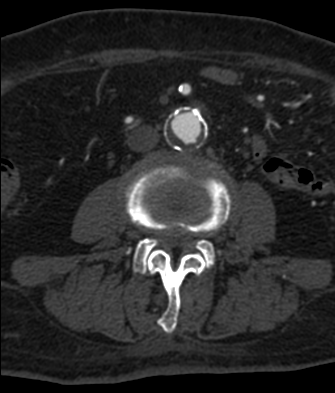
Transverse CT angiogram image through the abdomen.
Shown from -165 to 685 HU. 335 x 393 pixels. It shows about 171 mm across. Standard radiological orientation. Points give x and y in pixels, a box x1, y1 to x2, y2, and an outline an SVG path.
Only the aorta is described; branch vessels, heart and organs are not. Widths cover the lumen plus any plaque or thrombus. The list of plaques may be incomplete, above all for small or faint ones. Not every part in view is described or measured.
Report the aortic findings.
Abdominal aorta x1=164 y1=107 x2=207 y2=150: wall thickened by plaque or thrombus, with at most mild narrowing of the lumen, measuring 23 by 22 mm. Contrast-filled lumen: (x=186, y=127), taking 45% of the vessel's area, near 430 HU. Non-calcified plaque or thrombus: (x=173, y=139), on the right posterior side; (x=199, y=138), on the left posterior side. Wall calcification: (x=177, y=148), along the right posterior wall; (x=195, y=111), along the anterior wall.